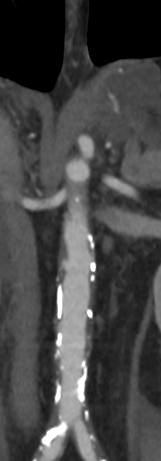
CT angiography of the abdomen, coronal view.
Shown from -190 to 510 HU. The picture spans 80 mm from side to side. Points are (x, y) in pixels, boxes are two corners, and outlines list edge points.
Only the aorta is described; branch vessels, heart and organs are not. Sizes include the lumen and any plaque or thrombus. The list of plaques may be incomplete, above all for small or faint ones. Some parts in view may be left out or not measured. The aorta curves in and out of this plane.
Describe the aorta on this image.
Abdominal aorta (49, 164)-(100, 430): no aneurysm, dissection or stenosis, greatest width here about 18 mm. Patent lumen: outline (74, 201) (85, 222) (89, 254) (88, 310) (82, 331) (82, 350) (87, 354) (81, 357) (78, 379) (80, 422) (63, 423) (60, 322) (65, 313) (65, 264) (69, 259) (65, 221) (73, 215). Non-calcified plaque or thrombus: (63, 253); (75, 189); (94, 285). Calcified plaque: (57, 397); (58, 342); (59, 294); (81, 382); (90, 238); (93, 267).